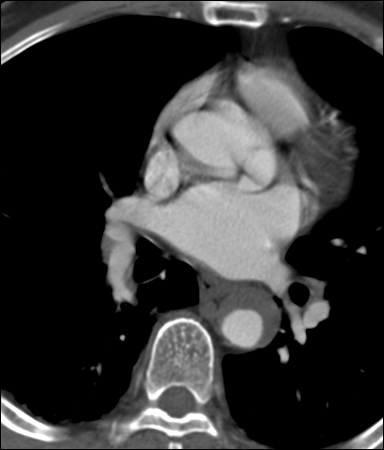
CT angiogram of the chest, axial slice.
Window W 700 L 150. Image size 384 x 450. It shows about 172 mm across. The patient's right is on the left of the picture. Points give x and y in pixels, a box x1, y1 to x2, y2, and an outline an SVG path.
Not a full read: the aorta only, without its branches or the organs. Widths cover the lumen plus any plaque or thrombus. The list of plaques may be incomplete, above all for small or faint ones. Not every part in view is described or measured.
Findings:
Descending aorta x1=216 y1=288 x2=278 y2=348: non-enhancing wall thickening beside a narrowed lumen, 29 x 27 mm. Patent lumen: (x=243, y=328), on the right posterior side, 35% of the cross-section, about 300 HU. Wall thickening: (x=226, y=341), on the right posterior side; (x=253, y=300), along the left anterior wall.
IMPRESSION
Non-enhancing wall thickening of the descending aorta.